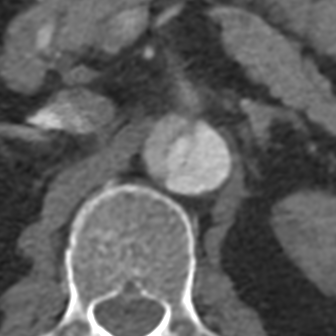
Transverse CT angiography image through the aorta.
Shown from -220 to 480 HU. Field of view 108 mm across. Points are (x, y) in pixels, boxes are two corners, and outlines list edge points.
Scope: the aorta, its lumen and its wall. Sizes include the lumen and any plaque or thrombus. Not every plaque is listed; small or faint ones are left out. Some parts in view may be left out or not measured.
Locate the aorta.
(146, 118)-(230, 194).
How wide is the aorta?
28 x 23 mm.
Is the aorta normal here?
Dissected, with a true and a false lumen.
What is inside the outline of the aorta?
True lumen: outline (169, 122) (177, 124) (178, 129) (172, 130) (172, 137) (165, 141) (166, 148) (161, 154) (165, 155) (168, 145) (185, 133) (194, 135) (194, 152) (179, 169) (154, 173) (148, 164) (146, 149) (156, 143) (152, 139) (156, 126), on the right side, about 260 HU. False lumen: outline (194, 126) (209, 126) (224, 142) (230, 166) (228, 174) (215, 187) (198, 194) (182, 194) (166, 184) (166, 173) (183, 168) (191, 160) (195, 152), along the left posterior wall, about 280 HU.